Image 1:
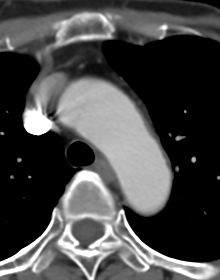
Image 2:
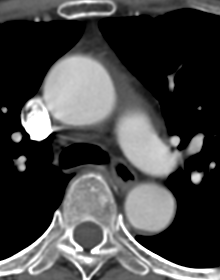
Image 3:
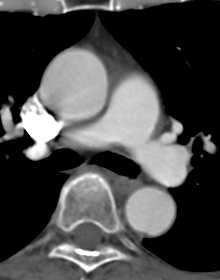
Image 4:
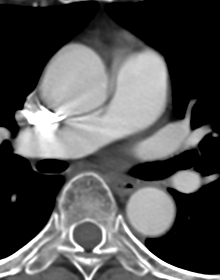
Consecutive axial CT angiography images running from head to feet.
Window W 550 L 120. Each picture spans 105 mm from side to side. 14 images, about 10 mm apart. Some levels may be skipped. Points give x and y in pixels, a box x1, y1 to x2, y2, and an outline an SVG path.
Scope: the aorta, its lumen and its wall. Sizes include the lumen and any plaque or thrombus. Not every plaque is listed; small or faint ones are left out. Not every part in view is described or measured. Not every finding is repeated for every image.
Image 4. Ascending aorta x1=46 y1=44 x2=109 y2=114: no aneurysm, dissection or stenosis, about 29 mm wide, cut at a slant. Descending aorta x1=127 y1=188 x2=173 y2=235: no aneurysm, dissection or stenosis, measuring 23 by 22 mm.
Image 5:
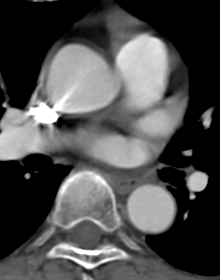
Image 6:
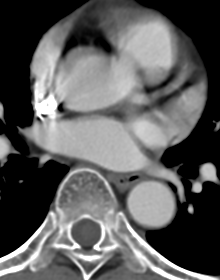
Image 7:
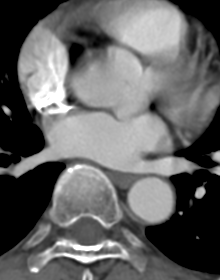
Image 5. Descending aorta x1=127 y1=185 x2=173 y2=230: single lumen, without aneurysm or stenosis, about 22 mm across.
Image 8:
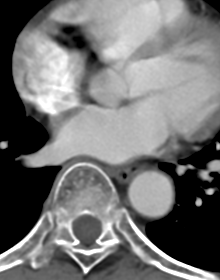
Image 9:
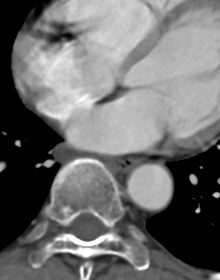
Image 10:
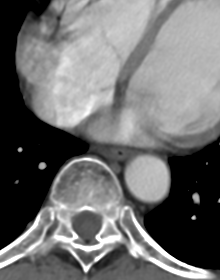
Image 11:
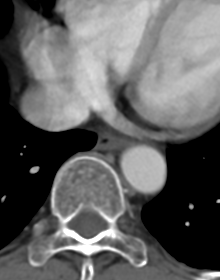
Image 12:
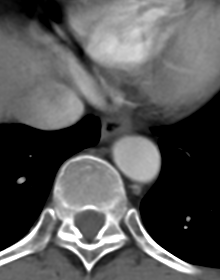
Image 12. Descending aorta x1=113 y1=137 x2=159 y2=180: not aneurysmal, dissected or narrowed, short axis about 19 mm (oblique cut).
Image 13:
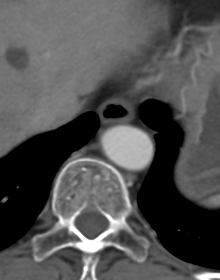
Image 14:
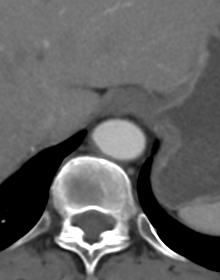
Image 14. Aorta x1=94 y1=120 x2=143 y2=159: single lumen, without aneurysm or stenosis, short axis about 18 mm (oblique cut).
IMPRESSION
No aneurysm, dissection or stenosis on these images.